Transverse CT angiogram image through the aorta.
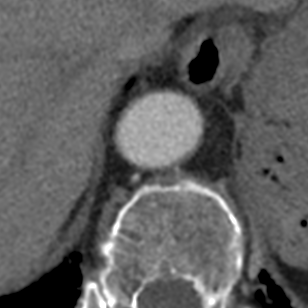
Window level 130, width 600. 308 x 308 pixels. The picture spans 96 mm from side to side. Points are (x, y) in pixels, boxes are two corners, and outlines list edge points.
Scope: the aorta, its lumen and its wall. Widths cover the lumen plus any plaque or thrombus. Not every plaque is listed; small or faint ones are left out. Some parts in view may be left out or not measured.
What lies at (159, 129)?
Patent lumen of the aorta.
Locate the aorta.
(118, 93)-(201, 167).
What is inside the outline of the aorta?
Patent lumen: near 220 HU.
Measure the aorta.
About 22 mm wide, cut at a slant.
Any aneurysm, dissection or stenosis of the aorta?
Not aneurysmal, dissected or narrowed.